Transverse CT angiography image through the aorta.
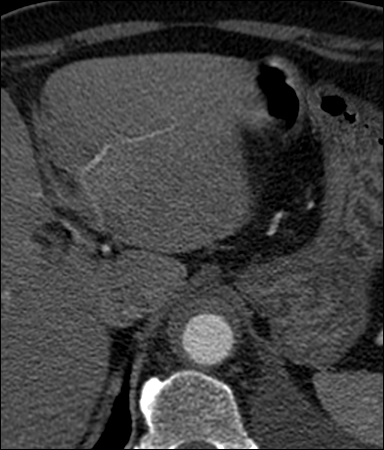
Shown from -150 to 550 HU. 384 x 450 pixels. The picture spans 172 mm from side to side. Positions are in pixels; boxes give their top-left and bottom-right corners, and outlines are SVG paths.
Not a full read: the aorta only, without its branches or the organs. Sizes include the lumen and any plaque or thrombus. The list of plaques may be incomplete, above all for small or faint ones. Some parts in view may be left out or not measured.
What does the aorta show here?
Aorta: x1=170 y1=296 x2=237 y2=363
- finding: dissection
- size: diameter about 31 mm
- true lumen: outline M204 314L221 317L231 331L230 348L214 363L197 362L183 347V333L189 321Z, on the left posterior side, near 290 HU
- false lumen: (x=187, y=311), on the right anterior side, about 60 HU